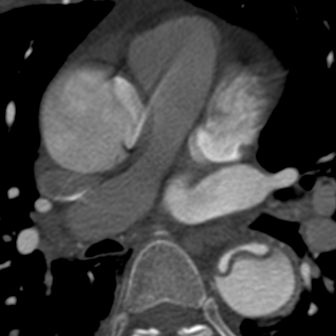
CT angiography of the chest, axial slice.
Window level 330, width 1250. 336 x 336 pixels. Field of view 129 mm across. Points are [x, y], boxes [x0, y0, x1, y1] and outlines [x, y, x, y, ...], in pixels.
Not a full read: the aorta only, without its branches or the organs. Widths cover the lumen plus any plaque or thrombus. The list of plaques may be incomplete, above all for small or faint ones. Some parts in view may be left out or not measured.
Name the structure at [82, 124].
False lumen of the proximal ascending aorta.
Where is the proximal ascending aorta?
Outline [75, 68, 97, 68, 120, 75, 149, 103, 148, 129, 128, 150, 127, 155, 109, 170, 95, 171, 90, 175, 72, 175, 60, 166, 49, 155, 42, 136, 44, 99, 51, 85, 65, 71].
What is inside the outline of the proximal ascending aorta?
True lumen: outline [117, 75, 130, 82, 141, 102, 149, 106, 148, 129, 132, 147, 126, 147, 123, 143, 134, 133, 140, 115, 128, 112, 114, 95, 115, 83, 111, 80], along the left wall, about 450 HU. False lumen: outline [75, 68, 108, 70, 111, 91, 122, 104, 120, 109, 136, 116, 134, 129, 120, 145, 126, 156, 109, 170, 72, 175, 72, 171, 60, 166, 46, 149, 42, 136, 44, 99, 51, 85, 65, 71], near 340 HU.
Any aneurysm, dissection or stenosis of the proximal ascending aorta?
Dissection, with two lumens.
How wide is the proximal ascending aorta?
Diameter about 41 mm.
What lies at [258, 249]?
True lumen of the descending thoracic aorta.
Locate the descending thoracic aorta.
Outline [248, 242, 264, 242, 278, 247, 289, 258, 294, 298, 281, 313, 243, 316, 231, 309, 213, 288, 218, 258, 227, 249].
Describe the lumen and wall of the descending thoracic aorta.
True lumen: outline [248, 242, 264, 242, 270, 249, 260, 257, 253, 257, 250, 253, 249, 259, 239, 259, 239, 254, 235, 253, 226, 272, 217, 274, 218, 258, 227, 249], along the right anterior wall. False lumen: [259, 287], about 520 HU.
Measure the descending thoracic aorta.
About 30 mm across.
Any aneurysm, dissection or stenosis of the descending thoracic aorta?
Dissection.
The ascending aorta is involved: Stanford type A.